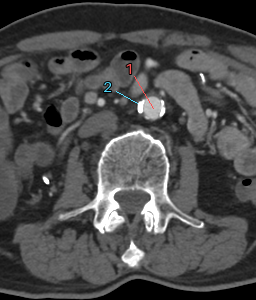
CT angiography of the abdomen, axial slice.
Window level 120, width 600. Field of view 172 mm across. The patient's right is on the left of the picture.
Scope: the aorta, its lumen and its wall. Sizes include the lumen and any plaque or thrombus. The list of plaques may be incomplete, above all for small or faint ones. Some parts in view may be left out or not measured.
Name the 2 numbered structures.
1. Contrast-filled lumen of the abdominal aorta.
2. Wall calcification in the abdominal aorta.
No aneurysm, dissection or stenosis here. Atherosclerosis, with calcified plaque.